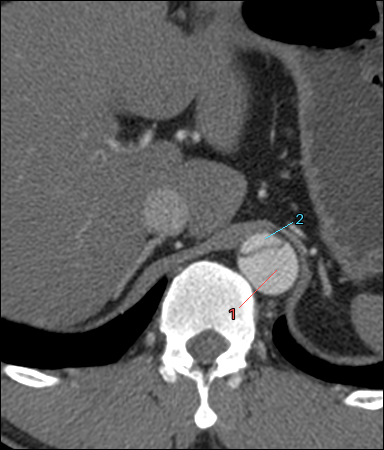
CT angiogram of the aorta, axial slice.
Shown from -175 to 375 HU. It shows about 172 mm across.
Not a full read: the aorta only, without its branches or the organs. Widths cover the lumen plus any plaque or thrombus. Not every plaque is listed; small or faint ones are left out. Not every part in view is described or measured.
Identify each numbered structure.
1. False lumen of the aorta.
2. True lumen of the aorta.
Dissection of the aorta.